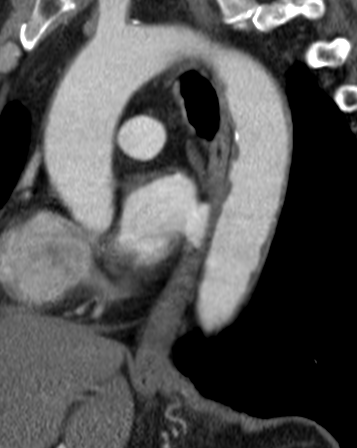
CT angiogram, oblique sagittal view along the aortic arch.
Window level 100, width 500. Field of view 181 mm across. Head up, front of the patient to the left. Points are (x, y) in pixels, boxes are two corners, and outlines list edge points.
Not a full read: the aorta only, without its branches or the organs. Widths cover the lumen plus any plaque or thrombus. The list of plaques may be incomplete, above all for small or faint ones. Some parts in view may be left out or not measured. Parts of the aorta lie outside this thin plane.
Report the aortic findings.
Aorta from the ascending part to the descending thoracic part: (45, 16)-(291, 332)
- finding: mild dilatation in the descending part
- non-calcified wall material: outline (91, 21) (97, 22) (94, 33) (88, 30) (88, 24); (235, 151); outline (270, 227) (273, 230) (269, 235) (268, 247) (265, 249) (266, 257) (261, 262) (254, 281) (248, 285) (250, 272) (258, 263) (259, 249) (269, 234)
- calcified plaque: (237, 136)